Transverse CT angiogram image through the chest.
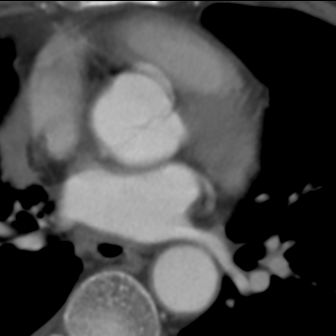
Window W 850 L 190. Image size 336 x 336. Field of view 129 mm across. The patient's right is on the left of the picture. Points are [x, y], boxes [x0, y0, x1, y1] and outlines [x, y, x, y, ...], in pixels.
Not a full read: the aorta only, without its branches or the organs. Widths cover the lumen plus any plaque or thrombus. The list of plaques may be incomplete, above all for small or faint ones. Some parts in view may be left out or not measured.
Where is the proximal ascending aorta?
Outline [122, 75, 149, 75, 165, 88, 170, 110, 178, 116, 184, 127, 184, 134, 168, 155, 143, 164, 129, 164, 98, 135, 94, 127, 94, 108].
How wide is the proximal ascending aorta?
Short axis about 32 mm (oblique cut).
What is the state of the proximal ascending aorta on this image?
No aneurysm, dissection or stenosis.
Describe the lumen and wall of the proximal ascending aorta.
Patent lumen: about 360 HU.
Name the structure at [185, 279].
Patent lumen of the descending aorta.
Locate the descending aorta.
Outline [173, 249, 198, 249, 212, 263, 215, 272, 213, 291, 197, 309, 173, 309, 157, 293, 155, 268].
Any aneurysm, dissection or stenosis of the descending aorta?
Not aneurysmal, dissected or narrowed.
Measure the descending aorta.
Diameter about 24 mm.
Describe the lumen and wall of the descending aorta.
Patent lumen: near 330 HU.